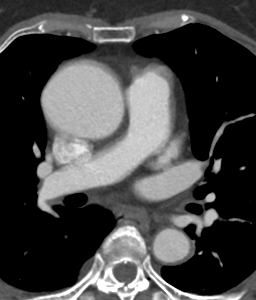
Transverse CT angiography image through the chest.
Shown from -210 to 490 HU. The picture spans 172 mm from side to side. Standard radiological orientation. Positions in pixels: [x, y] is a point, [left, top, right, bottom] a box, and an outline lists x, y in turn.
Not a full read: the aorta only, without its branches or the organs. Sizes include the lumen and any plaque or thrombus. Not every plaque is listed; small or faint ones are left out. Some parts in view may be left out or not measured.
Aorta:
Proximal ascending aorta [42, 64, 123, 135]: aneurysmal dilatation, short axis about 48 mm (oblique cut).
Descending thoracic aorta [154, 229, 192, 262]: no aneurysm, dissection or stenosis, 27 x 22 mm.
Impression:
Aneurysm of the proximal ascending aorta.